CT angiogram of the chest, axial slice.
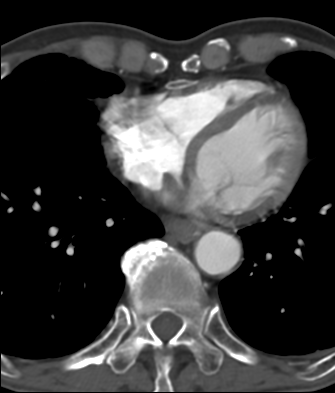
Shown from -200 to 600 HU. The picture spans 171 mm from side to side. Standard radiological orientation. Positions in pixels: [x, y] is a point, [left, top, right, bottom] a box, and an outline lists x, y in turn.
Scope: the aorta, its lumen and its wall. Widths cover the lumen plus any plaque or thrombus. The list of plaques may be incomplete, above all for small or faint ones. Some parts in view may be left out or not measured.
Aorta:
Descending thoracic aorta [197, 232, 237, 273]: single lumen, without aneurysm or stenosis, about 21 mm across.
Conclusion:
No aneurysm, dissection or stenosis here.